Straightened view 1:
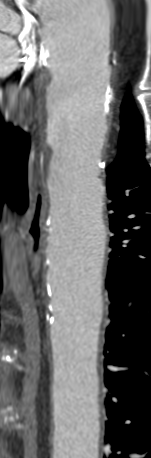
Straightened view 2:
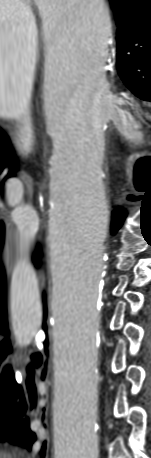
Straightened (curved planar) CT angiogram reformats of the aorta in two planes at right angles.
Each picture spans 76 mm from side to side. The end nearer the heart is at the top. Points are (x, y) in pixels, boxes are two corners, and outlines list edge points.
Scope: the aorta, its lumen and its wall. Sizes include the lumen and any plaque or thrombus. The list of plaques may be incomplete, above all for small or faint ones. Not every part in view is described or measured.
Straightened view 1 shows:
[{"segment": "aorta from the ascending part to the descending thoracic part", "location": "(34, 0)-(115, 457)", "finding": "slightly wide in the ascending part (borderline), with no dissection or stenosis", "size": "greatest width here about 36 mm", "non-calcified plaque or thrombus": "outline (45, 70) (49, 72) (51, 79) (45, 88) (47, 91) (45, 102) (47, 119) (41, 124) (39, 118) (41, 103) (38, 94) (42, 87) (37, 81) (43, 77) (42, 73); outline (44, 268) (48, 270) (46, 288) (43, 287) (42, 271); (49, 152)", "calcified plaque": "(42, 52); (48, 222); (49, 292); (51, 320); (102, 165); (107, 102)"}]
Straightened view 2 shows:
[{"segment": "aorta from the ascending part to the descending thoracic part", "location": "(32, 0)-(126, 457)", "finding": "borderline calibre in the ascending part; not dissected or narrowed", "size": "up to about 36 mm wide on this picture", "non-calcified plaque or thrombus": "(48, 140); (109, 77)", "calcified plaque": "(98, 339); (99, 304); (108, 67)"}]
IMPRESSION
Borderline calibre of the ascending aorta. Calcified and non-calcified wall material.